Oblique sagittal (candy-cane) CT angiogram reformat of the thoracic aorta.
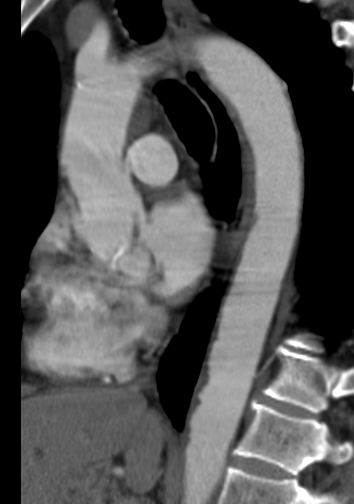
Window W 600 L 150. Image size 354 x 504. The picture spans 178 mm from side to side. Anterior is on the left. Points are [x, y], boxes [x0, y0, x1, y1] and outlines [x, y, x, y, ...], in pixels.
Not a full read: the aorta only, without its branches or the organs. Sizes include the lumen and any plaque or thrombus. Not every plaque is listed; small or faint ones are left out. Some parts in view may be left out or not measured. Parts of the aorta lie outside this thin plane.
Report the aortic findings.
[{"segment": "ascending aorta", "location": "[61, 57, 148, 208]", "finding": "single lumen, without aneurysm or stenosis", "size": "greatest width here about 30 mm"},
{"segment": "aorta from the descending thoracic part to the diaphragm", "location": "outline [211, 37, 244, 47, 264, 62, 283, 87, 299, 142, 299, 205, 291, 250, 222, 473, 204, 503, 186, 503, 183, 441, 187, 420, 209, 359, 210, 341, 219, 338, 223, 308, 242, 261, 253, 177, 253, 152, 242, 120, 196, 58, 196, 43]", "finding": "not aneurysmal, dissected or narrowed", "size": "greatest width here about 25 mm", "non-calcified plaque or thrombus": "[187, 439]; [204, 378]; [252, 218]"}]